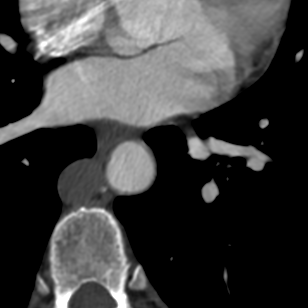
Transverse CT angiography image through the chest.
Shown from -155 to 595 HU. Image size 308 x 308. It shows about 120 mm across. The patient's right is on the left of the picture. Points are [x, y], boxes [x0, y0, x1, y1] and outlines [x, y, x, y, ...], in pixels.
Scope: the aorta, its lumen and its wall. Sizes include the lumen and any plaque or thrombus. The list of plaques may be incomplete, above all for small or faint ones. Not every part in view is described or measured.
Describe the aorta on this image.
Descending thoracic aorta outline [124, 141, 140, 141, 153, 160, 151, 182, 143, 190, 129, 194, 120, 194, 106, 180, 106, 166, 111, 152]: not aneurysmal, dissected or narrowed, 21 x 19 mm. Contrast-filled lumen: about 340 HU.